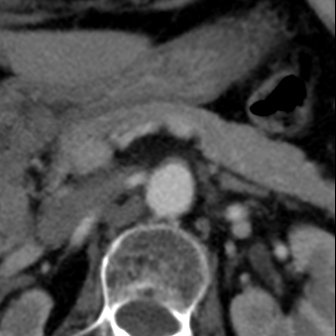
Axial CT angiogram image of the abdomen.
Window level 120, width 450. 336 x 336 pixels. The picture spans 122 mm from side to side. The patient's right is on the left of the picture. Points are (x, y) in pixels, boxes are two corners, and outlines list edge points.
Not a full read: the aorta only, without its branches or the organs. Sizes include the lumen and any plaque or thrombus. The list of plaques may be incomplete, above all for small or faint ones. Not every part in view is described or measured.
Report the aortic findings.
Abdominal aorta (149, 165)-(191, 213): not aneurysmal, dissected or narrowed, measuring 19 by 16 mm.